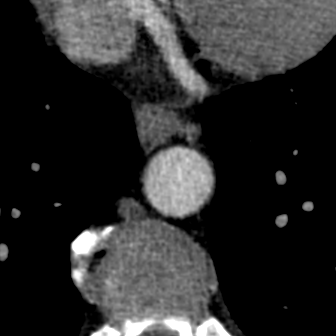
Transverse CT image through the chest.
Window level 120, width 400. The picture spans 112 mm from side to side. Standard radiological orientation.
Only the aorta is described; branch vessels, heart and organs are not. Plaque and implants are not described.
In view: descending aorta.
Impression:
This is an arterial-phase CT angiogram. Attenuation in the aorta is near 200 HU. Normal aorta.